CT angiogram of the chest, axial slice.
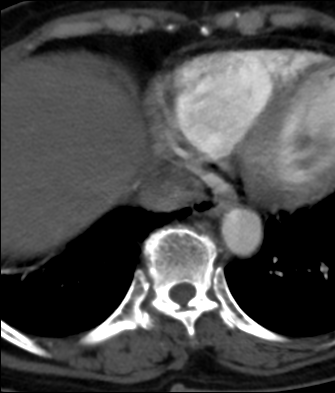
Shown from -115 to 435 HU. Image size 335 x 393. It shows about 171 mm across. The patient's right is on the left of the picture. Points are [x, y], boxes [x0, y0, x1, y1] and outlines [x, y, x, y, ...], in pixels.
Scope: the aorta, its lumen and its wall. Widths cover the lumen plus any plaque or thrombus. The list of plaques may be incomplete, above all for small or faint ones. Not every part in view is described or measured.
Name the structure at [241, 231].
Contrast-filled lumen of the descending thoracic aorta.
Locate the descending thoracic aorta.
[223, 210, 258, 252].
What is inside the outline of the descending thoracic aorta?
Contrast-filled lumen: near 220 HU.
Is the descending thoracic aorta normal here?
No aneurysm, dissection or stenosis.
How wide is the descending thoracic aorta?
Measuring 22 by 18 mm.